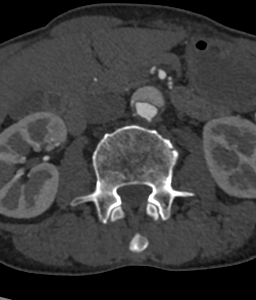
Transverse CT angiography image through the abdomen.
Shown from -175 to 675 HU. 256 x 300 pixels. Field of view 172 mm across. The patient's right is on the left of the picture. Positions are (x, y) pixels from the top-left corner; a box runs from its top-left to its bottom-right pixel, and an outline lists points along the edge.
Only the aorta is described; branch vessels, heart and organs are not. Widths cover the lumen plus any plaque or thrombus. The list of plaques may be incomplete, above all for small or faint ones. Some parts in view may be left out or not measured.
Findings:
Abdominal aorta outline (144, 87) (156, 89) (163, 101) (161, 113) (150, 121) (139, 119) (131, 108) (133, 95) (140, 88): dissection, 24 x 22 mm. True lumen: (146, 110), on the posterior side, about 400 HU. False lumen: outline (144, 87) (156, 89) (163, 101) (162, 104) (159, 103) (157, 105) (147, 98) (143, 100) (132, 99) (133, 95) (140, 88), on the anterior side, about 220 HU. Non-calcified wall material: outline (162, 105) (163, 108) (161, 113) (153, 119) (152, 118) (157, 113) (157, 108), on the left posterior side.
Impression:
Dissection of the abdominal aorta.